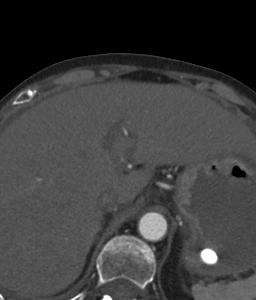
Axial CT angiography image of the aorta.
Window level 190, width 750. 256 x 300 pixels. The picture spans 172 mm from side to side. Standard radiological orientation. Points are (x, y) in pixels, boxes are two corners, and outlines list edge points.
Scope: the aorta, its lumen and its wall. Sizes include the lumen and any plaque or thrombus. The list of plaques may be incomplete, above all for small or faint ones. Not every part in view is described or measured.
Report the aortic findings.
Aorta (140, 213)-(165, 239): single lumen, without aneurysm or stenosis, measuring 18 by 17 mm.